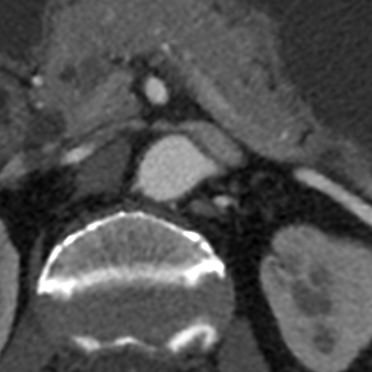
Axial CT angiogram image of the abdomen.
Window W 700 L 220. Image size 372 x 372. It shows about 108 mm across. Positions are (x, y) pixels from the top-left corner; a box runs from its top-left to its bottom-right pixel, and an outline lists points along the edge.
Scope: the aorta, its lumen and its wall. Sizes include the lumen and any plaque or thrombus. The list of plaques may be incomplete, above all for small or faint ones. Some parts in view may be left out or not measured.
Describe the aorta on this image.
Abdominal aorta (141, 137)-(207, 198): unremarkable, short axis about 16 mm (oblique cut). Contrast-filled lumen: near 320 HU.